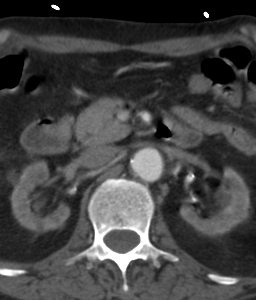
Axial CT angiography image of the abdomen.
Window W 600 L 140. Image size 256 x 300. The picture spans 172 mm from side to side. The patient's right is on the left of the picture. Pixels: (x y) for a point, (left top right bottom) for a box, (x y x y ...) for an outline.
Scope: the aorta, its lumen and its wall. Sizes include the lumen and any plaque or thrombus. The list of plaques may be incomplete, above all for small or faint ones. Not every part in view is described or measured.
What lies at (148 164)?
Patent lumen of the abdominal aorta.
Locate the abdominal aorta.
(131 148 161 180).
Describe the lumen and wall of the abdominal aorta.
Patent lumen: near 270 HU.
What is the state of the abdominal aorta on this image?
Single lumen, without aneurysm or stenosis.
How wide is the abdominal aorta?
Diameter about 21 mm.